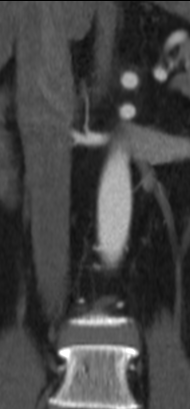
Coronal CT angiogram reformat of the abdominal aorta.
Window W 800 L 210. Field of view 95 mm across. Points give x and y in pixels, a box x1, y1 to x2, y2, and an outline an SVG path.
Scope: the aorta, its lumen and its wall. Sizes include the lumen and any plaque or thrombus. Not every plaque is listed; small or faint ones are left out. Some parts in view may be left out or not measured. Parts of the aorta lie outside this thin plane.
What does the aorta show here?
Abdominal aorta x1=98 y1=150 x2=130 y2=259: not aneurysmal, dissected or narrowed, greatest width here about 16 mm.